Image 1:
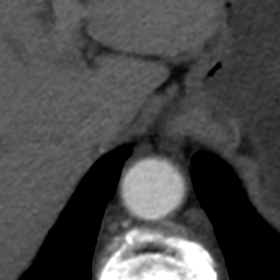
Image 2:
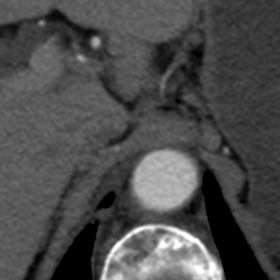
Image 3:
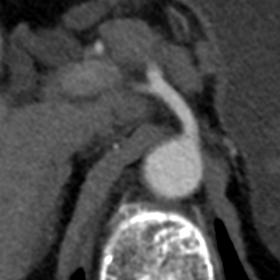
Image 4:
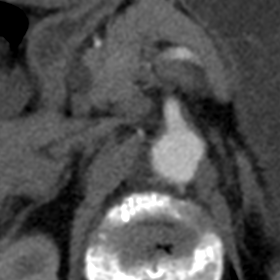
Consecutive axial CT angiogram images running from head to feet.
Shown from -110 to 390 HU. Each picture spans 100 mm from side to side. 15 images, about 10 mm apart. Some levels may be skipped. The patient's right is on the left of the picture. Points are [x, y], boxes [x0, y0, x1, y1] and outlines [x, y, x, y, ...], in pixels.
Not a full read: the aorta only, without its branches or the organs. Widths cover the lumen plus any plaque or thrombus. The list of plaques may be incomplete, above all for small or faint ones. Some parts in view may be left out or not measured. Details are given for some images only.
Image 2. Aorta [133, 150, 196, 209]: single lumen, without aneurysm or stenosis, about 22 mm across.
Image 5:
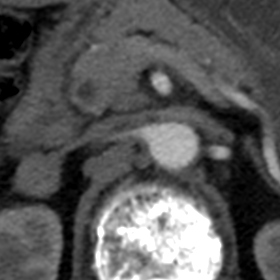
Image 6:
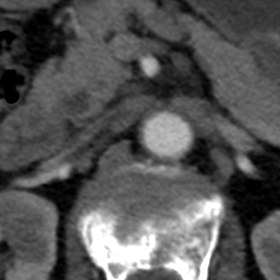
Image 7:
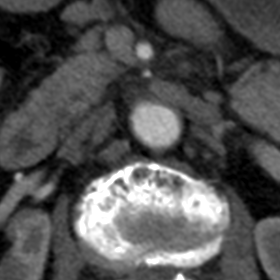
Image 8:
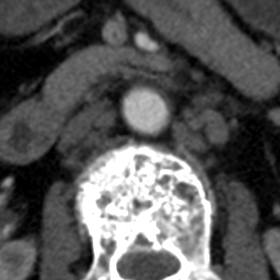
Image 5. Abdominal aorta [143, 122, 196, 168]: single lumen, without aneurysm or stenosis, 20 x 16 mm.
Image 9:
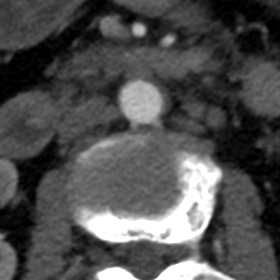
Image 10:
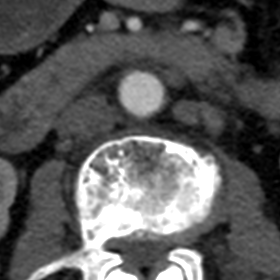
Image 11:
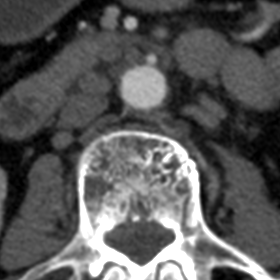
Image 9. Abdominal aorta [120, 77, 170, 127]: not aneurysmal, dissected or narrowed, about 18 mm across. Contrast-filled lumen: [141, 101]. Non-calcified wall material: [166, 101], on the left side.
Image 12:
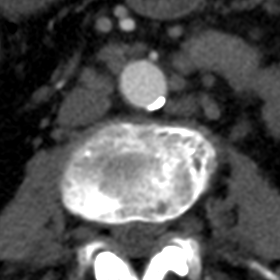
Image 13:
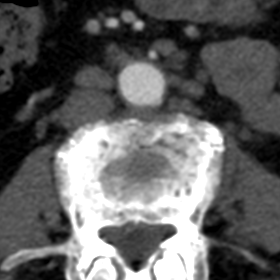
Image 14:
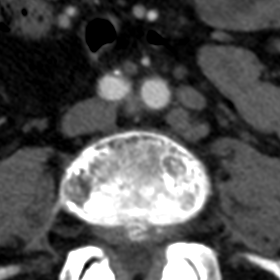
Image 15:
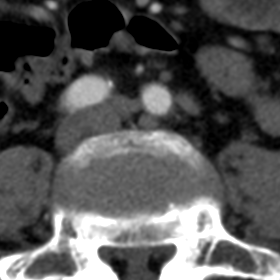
Image 12. Abdominal aorta [120, 60, 166, 112]: no aneurysm, dissection or stenosis, 20 x 16 mm. Calcified plaque: [159, 103], along the left posterior wall.
Impression:
No aneurysm, dissection or stenosis on these images. Atherosclerosis, with calcified plaque and non-calcified plaque or thrombus.